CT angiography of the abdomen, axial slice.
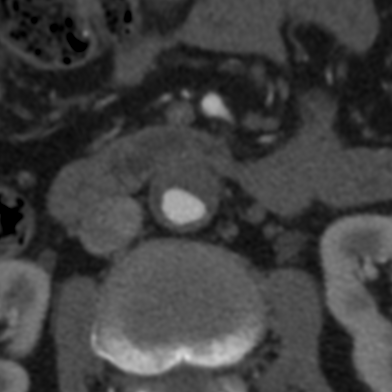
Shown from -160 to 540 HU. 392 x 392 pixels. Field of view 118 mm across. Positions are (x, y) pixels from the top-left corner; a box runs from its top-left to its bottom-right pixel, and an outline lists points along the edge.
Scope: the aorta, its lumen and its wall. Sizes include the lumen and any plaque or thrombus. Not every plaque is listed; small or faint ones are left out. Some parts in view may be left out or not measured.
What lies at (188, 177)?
Non-calcified plaque or thrombus in the abdominal aorta.
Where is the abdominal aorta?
(151, 162)-(215, 228).
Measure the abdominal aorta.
Diameter about 20 mm.
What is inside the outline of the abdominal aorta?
Contrast-filled lumen: outline (170, 189) (197, 198) (204, 205) (204, 214) (194, 221) (174, 223) (163, 210) (163, 196), on the posterior side, 30% of the cross-section, about 300 HU. Non-calcified plaque or thrombus: (188, 177), on the anterior side.
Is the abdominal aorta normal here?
Stenosis.